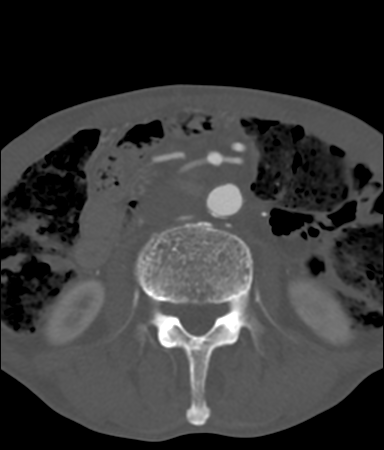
CT angiography of the abdomen, axial slice.
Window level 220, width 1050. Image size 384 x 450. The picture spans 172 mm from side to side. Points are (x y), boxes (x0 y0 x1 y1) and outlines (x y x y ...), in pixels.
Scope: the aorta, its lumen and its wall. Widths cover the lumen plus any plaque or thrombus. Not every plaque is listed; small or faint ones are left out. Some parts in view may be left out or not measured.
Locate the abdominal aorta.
Outline (221 186 234 186 239 191 240 205 232 213 210 216 207 213 207 200 209 195).
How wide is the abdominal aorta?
About 13 mm wide, cut at a slant.
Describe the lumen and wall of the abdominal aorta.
Lumen: about 440 HU.
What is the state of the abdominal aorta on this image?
Single lumen, without aneurysm or stenosis.